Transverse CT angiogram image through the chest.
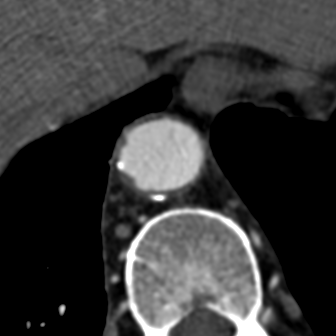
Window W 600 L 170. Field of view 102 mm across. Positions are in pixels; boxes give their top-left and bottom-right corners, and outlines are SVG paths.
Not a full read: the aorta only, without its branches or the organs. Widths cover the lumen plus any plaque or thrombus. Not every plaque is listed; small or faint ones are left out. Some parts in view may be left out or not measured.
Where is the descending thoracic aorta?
x1=122 y1=120 x2=200 y2=194.
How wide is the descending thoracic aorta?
Diameter about 23 mm.
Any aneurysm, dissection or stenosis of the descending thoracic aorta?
Not aneurysmal, dissected or narrowed.
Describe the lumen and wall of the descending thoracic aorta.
Contrast-filled lumen: near 300 HU.